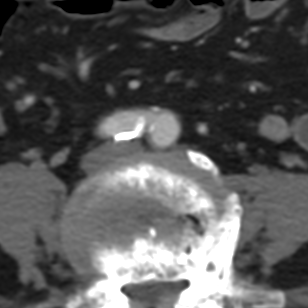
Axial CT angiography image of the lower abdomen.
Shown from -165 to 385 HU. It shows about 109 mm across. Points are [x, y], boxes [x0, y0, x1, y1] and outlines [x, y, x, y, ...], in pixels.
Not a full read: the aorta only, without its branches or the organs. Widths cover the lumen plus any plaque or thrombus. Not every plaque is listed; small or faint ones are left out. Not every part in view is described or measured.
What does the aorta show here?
[{"segment": "left iliac artery", "location": "[159, 126]", "finding": "no dissection or stenosis seen"}]